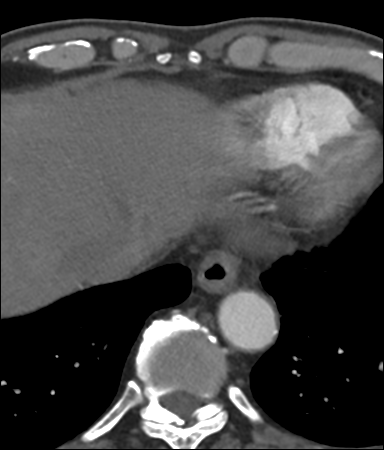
CT angiography of the chest, axial slice.
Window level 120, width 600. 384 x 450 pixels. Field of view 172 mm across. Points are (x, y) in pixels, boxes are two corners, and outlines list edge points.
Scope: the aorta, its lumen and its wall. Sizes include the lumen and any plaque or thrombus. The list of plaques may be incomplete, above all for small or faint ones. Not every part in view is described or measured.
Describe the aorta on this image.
Descending thoracic aorta: (221, 291)-(276, 350)
- finding: not aneurysmal, dissected or narrowed
- size: diameter about 26 mm
- contrast-filled lumen: about 230 HU